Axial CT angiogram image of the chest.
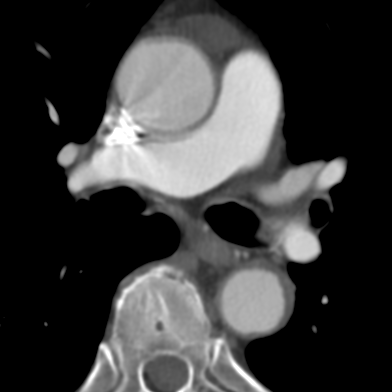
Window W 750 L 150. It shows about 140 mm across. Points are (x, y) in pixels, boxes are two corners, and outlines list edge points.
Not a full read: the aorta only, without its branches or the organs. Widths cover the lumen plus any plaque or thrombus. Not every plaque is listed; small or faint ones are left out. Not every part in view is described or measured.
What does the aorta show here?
Ascending aorta (119, 34)-(212, 133): not aneurysmal, dissected or narrowed, about 34 mm across. Lumen: about 270 HU.
Descending aorta (215, 260)-(291, 336): no aneurysm, dissection or stenosis, diameter about 27 mm. Lumen: (252, 301), near 280 HU. Non-calcified plaque or thrombus: outline (245, 260) (266, 262) (285, 277) (291, 291) (291, 305) (286, 315) (282, 313) (284, 299) (277, 277) (257, 268) (236, 272) (223, 287) (221, 305) (215, 305) (215, 290) (220, 278) (233, 265), on the anterior side.